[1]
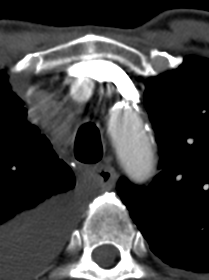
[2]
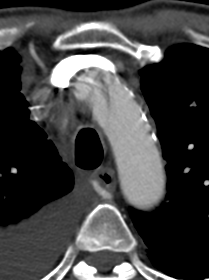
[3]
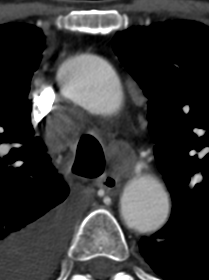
CT angiography of the aorta, axial stack going downward.
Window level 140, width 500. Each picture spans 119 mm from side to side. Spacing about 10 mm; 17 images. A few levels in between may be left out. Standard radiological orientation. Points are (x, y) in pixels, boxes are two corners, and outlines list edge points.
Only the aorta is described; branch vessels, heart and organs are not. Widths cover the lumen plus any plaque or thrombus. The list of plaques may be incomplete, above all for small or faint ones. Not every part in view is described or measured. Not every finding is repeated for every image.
Image 1. Aortic arch (107, 98)-(152, 179): not aneurysmal, dissected or narrowed, seen along its length, about 21 mm in width. Wall calcification: (118, 104); (146, 127).
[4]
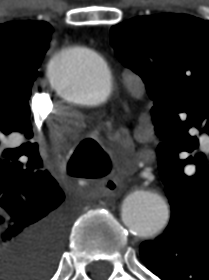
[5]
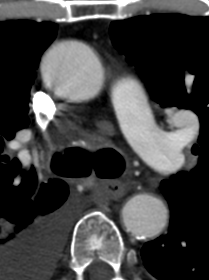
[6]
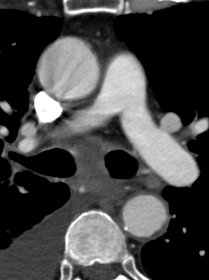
Image 4. Ascending aorta (48, 48)-(110, 104): no aneurysm, dissection or stenosis, about 31 mm wide, cut at a slant. Descending thoracic aorta (122, 192)-(167, 236): no aneurysm, dissection or stenosis, about 26 mm across. Wall calcification: (134, 233), on the right posterior side.
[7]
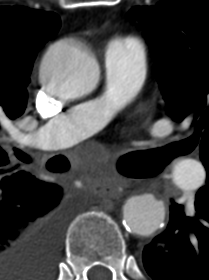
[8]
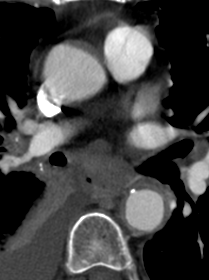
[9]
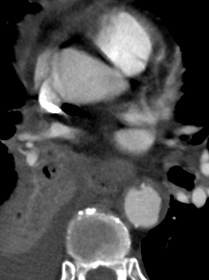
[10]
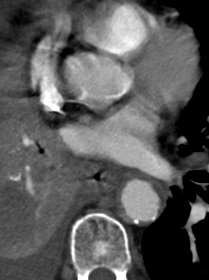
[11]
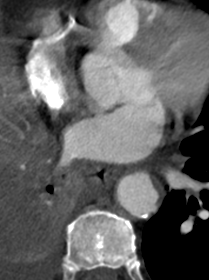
Image 8. Proximal ascending aorta (46, 46)-(104, 98): no dissection or stenosis seen; the true width is hard to judge on this cut, about 28 mm wide, cut at a slant. Descending thoracic aorta (120, 187)-(168, 230): no aneurysm, dissection or stenosis, diameter about 26 mm. Patent lumen: (144, 209). Non-calcified plaque or thrombus: (123, 207), on the right side; (165, 212), on the left side. Wall calcification: (132, 191), along the right anterior wall.
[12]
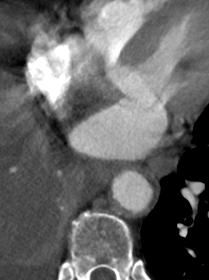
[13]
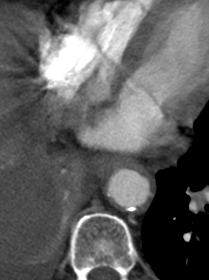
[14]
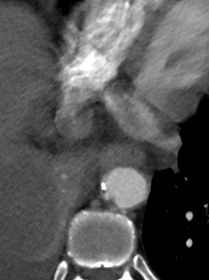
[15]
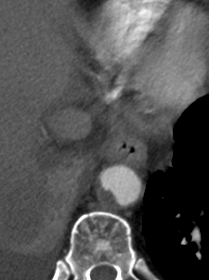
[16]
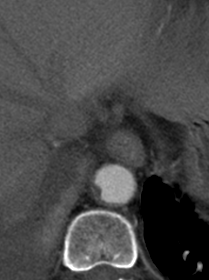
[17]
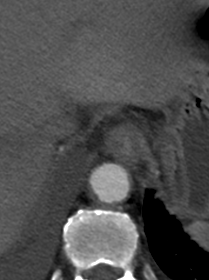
Image 13. Descending thoracic aorta (108, 166)-(154, 211): no aneurysm, dissection or stenosis, about 26 mm across. Patent lumen: (129, 184). Non-calcified plaque or thrombus: (144, 174), along the left anterior wall. Wall calcification: (131, 209), along the posterior wall.
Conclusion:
No dissection or stenosis on these images. Atherosclerosis, with calcified plaque and non-calcified plaque or thrombus.